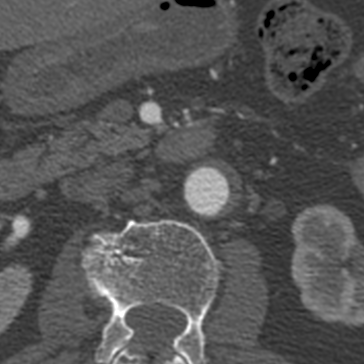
CT angiogram of the abdomen, axial slice.
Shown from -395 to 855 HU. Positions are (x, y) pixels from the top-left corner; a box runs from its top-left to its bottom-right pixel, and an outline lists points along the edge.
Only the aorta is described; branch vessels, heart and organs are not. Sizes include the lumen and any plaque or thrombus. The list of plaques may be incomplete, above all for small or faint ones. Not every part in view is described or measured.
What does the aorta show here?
Abdominal aorta (185, 162)-(237, 213): not aneurysmal, dissected or narrowed. Contrast-filled lumen: outline (199, 169) (214, 169) (227, 184) (225, 202) (214, 213) (196, 211) (185, 196) (185, 183), about 480 HU. Non-calcified wall material: (229, 176), along the left anterior wall.